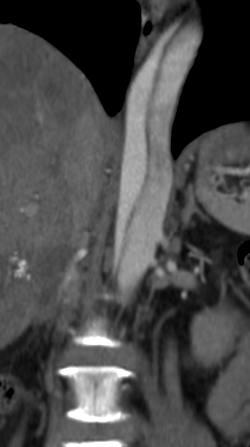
CT angiogram of the abdomen, coronal view.
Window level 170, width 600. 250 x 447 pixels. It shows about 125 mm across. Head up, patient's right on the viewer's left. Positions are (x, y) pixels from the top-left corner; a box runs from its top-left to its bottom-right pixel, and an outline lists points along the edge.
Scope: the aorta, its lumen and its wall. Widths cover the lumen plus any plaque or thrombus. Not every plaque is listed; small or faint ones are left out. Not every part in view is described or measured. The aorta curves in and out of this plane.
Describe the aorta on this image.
Aorta from the diaphragm to the abdominal part outline (187, 27) (198, 28) (196, 43) (168, 120) (165, 147) (171, 178) (161, 218) (161, 234) (140, 276) (133, 284) (121, 286) (115, 266) (115, 241) (129, 95) (137, 75) (165, 33) (173, 30) (170, 37) (184, 37): dissection, greatest width here about 24 mm. True lumen: outline (168, 30) (171, 33) (162, 45) (145, 108) (144, 136) (147, 163) (143, 183) (140, 194) (128, 215) (124, 228) (125, 241) (120, 250) (120, 256) (116, 260) (115, 241) (129, 95) (137, 75), near 260 HU. False lumen: outline (187, 27) (197, 28) (196, 43) (167, 122) (165, 147) (171, 178) (161, 234) (140, 276) (133, 284) (121, 286) (118, 275) (128, 230) (137, 202) (147, 195) (149, 147) (155, 143) (148, 126) (154, 118) (154, 95) (164, 59) (176, 37) (186, 35), near 220 HU.